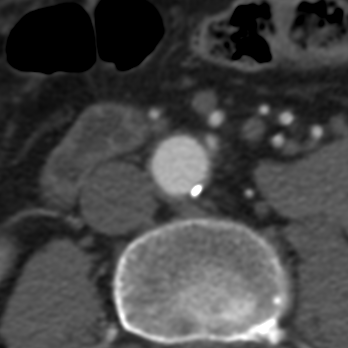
Axial CT angiogram image of the abdomen.
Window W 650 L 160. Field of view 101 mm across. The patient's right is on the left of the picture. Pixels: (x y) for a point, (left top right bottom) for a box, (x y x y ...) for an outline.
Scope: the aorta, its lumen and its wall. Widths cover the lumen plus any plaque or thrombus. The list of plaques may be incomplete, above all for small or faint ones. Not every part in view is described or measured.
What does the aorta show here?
Abdominal aorta: (153 136 207 195)
- finding: not aneurysmal, dissected or narrowed
- size: 18 x 16 mm
- calcified plaque: (196 190), on the left posterior side